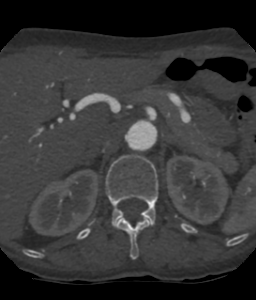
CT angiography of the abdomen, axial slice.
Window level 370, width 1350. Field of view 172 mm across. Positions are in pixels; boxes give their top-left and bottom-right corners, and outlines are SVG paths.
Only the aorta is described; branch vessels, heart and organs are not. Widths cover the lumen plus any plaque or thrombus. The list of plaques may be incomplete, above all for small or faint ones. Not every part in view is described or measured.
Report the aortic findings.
Abdominal aorta outline M139 121L149 123L156 130L154 142L144 149L132 148L126 139V135L130 128Z: single lumen, without aneurysm or stenosis, about 20 mm across.